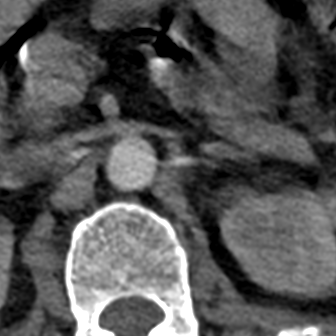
Axial CT angiography image of the aorta.
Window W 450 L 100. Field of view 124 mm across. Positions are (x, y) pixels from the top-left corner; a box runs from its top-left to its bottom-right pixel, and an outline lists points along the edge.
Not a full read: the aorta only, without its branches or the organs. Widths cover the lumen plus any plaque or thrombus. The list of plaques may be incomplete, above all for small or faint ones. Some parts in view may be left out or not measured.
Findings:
Aorta (108, 135)-(156, 190): no aneurysm, dissection or stenosis, about 19 mm across. Patent lumen: near 180 HU.
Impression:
No aneurysm, dissection or stenosis here.